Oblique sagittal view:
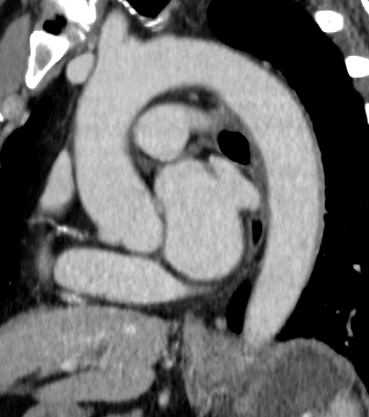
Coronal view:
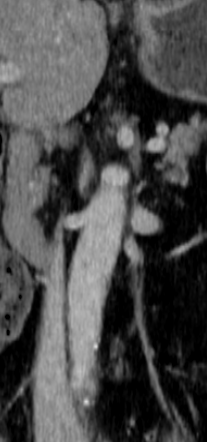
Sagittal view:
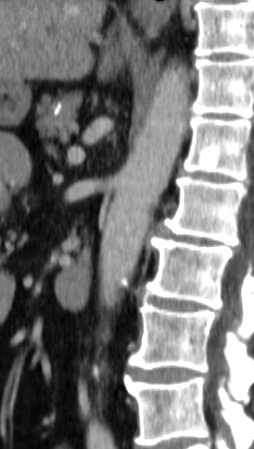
Oblique sagittal, coronal and sagittal CT reformats along the aorta.
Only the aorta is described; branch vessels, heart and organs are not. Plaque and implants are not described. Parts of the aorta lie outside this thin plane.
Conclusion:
Contrast-enhanced, venous phase. Attenuation in the aorta is near 180 HU. No significant aortic disease.